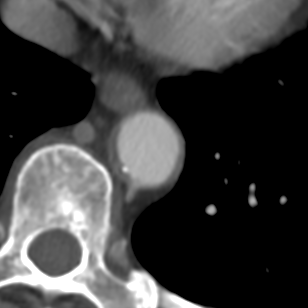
CT angiography of the chest, axial slice.
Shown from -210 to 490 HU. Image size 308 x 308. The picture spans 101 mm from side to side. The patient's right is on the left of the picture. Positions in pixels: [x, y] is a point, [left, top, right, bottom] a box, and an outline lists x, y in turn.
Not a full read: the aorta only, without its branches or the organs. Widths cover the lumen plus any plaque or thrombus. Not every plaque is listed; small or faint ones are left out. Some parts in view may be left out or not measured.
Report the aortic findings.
Descending aorta [112, 113, 183, 190]: not aneurysmal, dissected or narrowed, 25 x 24 mm. Contrast-filled lumen: outline [139, 113, 158, 115, 177, 138, 175, 162, 169, 174, 155, 184, 136, 184, 118, 150, 123, 125], near 270 HU. Non-calcified wall material: [116, 161], on the right side; [125, 177], on the right posterior side; [176, 169], on the left posterior side.